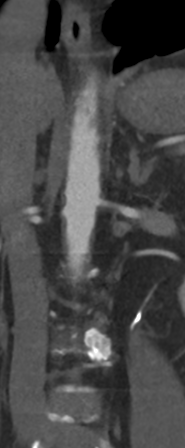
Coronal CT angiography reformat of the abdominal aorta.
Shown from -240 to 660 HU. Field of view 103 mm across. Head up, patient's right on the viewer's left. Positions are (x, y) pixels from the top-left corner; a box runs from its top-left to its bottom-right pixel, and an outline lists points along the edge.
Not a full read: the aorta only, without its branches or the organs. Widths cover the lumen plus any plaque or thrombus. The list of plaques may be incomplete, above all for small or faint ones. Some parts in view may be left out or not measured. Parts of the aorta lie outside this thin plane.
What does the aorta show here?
Aorta from the diaphragm to the abdominal part: outline (88, 83) (94, 83) (96, 88) (93, 118) (96, 134) (106, 139) (104, 147) (97, 152) (100, 190) (89, 247) (80, 266) (73, 268) (69, 250) (62, 248) (66, 242) (62, 239) (61, 227) (67, 225) (63, 209) (67, 203) (64, 192) (73, 119) (78, 99) (82, 98)
- finding: no aneurysm, dissection or stenosis
- size: cut off-center by this plane
- non-calcified plaque or thrombus: outline (62, 226) (66, 226) (67, 249) (63, 249) (66, 242) (62, 239); (100, 144)